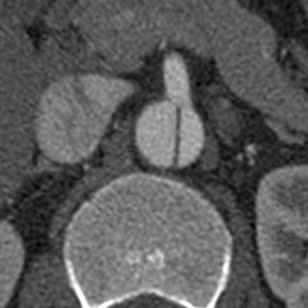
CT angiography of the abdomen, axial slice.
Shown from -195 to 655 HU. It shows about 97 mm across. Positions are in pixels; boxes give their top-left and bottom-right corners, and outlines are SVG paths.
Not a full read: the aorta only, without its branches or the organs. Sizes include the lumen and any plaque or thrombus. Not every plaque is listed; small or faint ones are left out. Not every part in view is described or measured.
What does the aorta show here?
Abdominal aorta outline M168 92H183L201 123V148L187 164H153L142 153L136 138V126L142 114Z: dissection, with two lumens, diameter about 22 mm. True lumen: outline M169 92H183L201 123V148L187 164L178 163V147L185 142L181 139V108L170 104Z, on the left side. False lumen: outline M164 101L175 112V147L170 164H153L140 149L136 126L151 105Z, along the right wall, near 320 HU.